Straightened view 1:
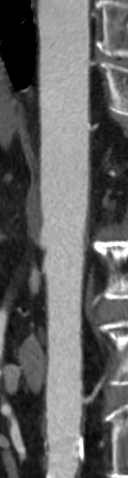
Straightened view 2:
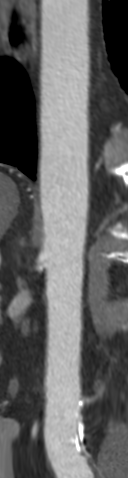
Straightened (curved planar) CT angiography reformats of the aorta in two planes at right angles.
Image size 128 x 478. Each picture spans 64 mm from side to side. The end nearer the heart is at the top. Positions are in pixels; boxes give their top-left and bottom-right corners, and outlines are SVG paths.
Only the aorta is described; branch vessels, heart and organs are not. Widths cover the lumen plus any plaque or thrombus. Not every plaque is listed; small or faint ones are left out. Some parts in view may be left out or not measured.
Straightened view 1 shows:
Aorta from the descending thoracic part to the abdominal part outline M39 0H88L89 13L87 116L91 129L87 137V209L82 238L79 312L80 393L84 399L79 431L83 459L73 477H47L46 461L43 460L48 421L49 312L40 190Z: no aneurysm, dissection or stenosis, up to about 24 mm wide on this picture. Calcified plaque: (x=81, y=450).
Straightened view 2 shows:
Aorta from the descending thoracic part to the abdominal part outline M42 0H87L88 190L78 352L81 425L85 439L82 444L87 453L79 454L85 460L70 477L56 476L44 435L49 306L40 190Z: no aneurysm, dissection or stenosis, greatest width here about 24 mm. Calcified plaque: (x=81, y=435).
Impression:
No aneurysm, dissection or stenosis here. Atherosclerosis, with calcified plaque.